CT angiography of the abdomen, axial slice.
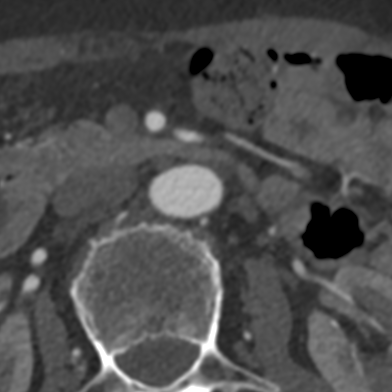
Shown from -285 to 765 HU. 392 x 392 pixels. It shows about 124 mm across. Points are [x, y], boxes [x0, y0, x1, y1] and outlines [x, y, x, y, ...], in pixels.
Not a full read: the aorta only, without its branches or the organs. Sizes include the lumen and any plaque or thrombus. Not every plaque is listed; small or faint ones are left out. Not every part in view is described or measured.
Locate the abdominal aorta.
[149, 165, 222, 217].
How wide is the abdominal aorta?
Short axis about 17 mm (oblique cut).
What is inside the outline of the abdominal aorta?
Patent lumen: about 430 HU.
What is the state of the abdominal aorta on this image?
Not aneurysmal, dissected or narrowed.